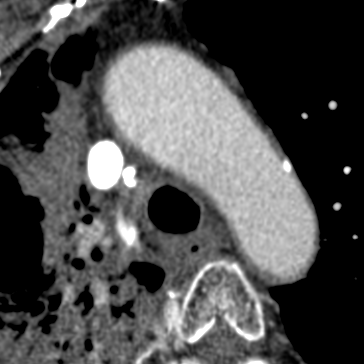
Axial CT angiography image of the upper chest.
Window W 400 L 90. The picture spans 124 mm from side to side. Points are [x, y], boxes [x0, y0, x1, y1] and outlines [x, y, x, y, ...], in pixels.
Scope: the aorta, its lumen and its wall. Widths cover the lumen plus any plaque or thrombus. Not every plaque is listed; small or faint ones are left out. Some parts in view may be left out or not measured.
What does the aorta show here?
Aortic arch: outline [153, 46, 182, 52, 214, 74, 275, 155, 291, 165, 313, 217, 313, 249, 294, 274, 261, 268, 241, 246, 219, 202, 194, 179, 135, 146, 115, 122, 107, 102, 109, 72, 125, 54]
- finding: mildly dilated
- size: seen along its length, about 35 mm in width
- contrast-filled lumen: about 190 HU
- calcified plaque: [287, 167]